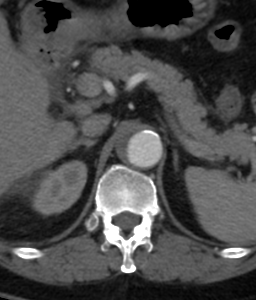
CT angiography of the aorta, axial slice.
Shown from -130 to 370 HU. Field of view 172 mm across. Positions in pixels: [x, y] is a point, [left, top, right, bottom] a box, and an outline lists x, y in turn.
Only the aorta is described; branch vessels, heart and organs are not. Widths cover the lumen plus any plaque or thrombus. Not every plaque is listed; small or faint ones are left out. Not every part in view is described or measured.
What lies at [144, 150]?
True lumen of the aorta.
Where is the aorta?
Outline [134, 127, 147, 128, 159, 136, 161, 154, 158, 160, 151, 165, 134, 167, 129, 165, 120, 155, 120, 139, 129, 129].
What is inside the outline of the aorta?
True lumen: [144, 150], along the left posterior wall, near 210 HU. Non-calcified wall material: outline [134, 127, 144, 127, 145, 129, 140, 129, 128, 141, 126, 156, 129, 162, 134, 165, 131, 166, 121, 157, 119, 142, 121, 137, 129, 129], along the right wall, about 40 HU. Calcified plaque: [150, 132], on the left anterior side.
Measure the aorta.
29 x 28 mm.
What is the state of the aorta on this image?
Dissected segment.